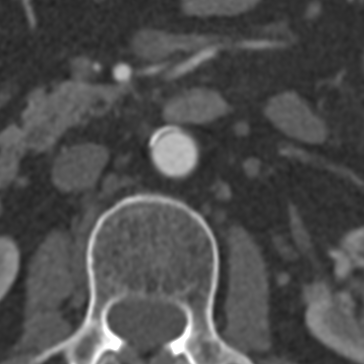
CT angiography of the abdomen, axial slice.
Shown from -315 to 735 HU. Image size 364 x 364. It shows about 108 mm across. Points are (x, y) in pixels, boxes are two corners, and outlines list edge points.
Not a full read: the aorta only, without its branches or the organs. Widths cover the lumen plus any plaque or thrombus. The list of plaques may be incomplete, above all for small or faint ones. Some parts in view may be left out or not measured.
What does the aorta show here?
Abdominal aorta: (150, 129)-(196, 175)
- finding: not aneurysmal, dissected or narrowed
- size: 15 x 13 mm
- contrast-filled lumen: (179, 157), about 430 HU